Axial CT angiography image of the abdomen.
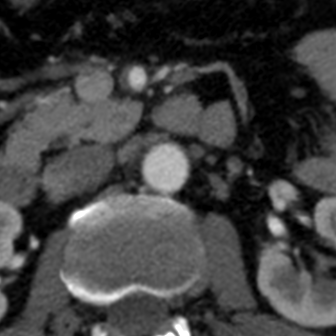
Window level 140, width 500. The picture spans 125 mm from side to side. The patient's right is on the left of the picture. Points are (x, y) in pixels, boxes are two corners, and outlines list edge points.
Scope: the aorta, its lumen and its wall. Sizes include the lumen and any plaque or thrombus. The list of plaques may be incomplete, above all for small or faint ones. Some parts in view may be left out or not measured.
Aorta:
Abdominal aorta (144, 145)-(186, 190): normal, diameter about 17 mm.
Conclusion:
Normal aorta here.